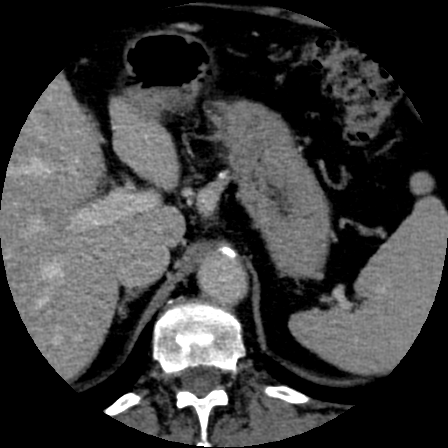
CT of the aorta, axial slice.
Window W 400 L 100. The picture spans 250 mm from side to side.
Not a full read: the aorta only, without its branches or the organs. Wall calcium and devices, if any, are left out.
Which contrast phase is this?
Venous phase. Attenuation in the aorta is near 130 HU.
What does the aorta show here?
No significant aortic disease.